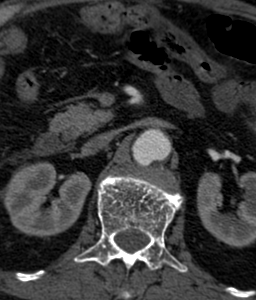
Transverse CT angiography image through the aorta.
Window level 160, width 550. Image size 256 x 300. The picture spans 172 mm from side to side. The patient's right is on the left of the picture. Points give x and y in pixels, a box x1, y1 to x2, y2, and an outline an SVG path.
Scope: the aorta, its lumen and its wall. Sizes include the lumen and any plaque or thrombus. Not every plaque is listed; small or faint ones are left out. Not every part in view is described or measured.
Findings:
Aorta outline M149 130H158L168 140L169 151L162 159H153L148 164H141L133 154V146L135 142Z: no aneurysm, dissection or stenosis, measuring 26 by 21 mm. Contrast-filled lumen: about 240 HU.
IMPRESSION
No aneurysm, dissection or stenosis here.